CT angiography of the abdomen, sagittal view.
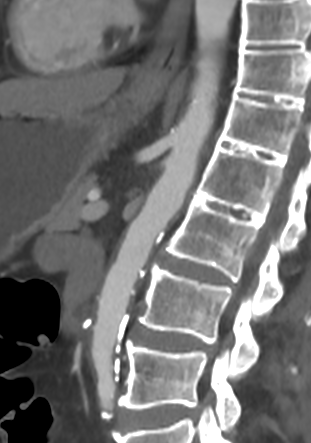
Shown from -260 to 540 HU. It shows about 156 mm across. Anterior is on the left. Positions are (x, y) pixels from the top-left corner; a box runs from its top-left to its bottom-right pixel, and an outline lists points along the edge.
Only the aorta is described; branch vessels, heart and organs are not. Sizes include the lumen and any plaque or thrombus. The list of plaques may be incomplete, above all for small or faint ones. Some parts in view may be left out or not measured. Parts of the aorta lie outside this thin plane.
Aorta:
Descending aorta (197, 0)-(234, 43): single lumen, without aneurysm or stenosis, cut off-center by this plane.
Aorta from the diaphragm to the abdominal part outline (203, 60) (211, 64) (216, 89) (192, 179) (162, 239) (147, 251) (145, 274) (127, 299) (114, 389) (98, 387) (89, 364) (95, 336) (89, 324) (99, 316) (98, 299) (115, 253) (166, 171) (173, 148) (163, 141) (191, 107): no aneurysm, dissection or stenosis, cut off-center by this plane. Calcified plaque: (90, 322); (117, 368); (118, 348); (123, 324); (142, 273); (159, 238).
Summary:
No aneurysm, dissection or stenosis here. Atherosclerosis, with aortic wall calcification.